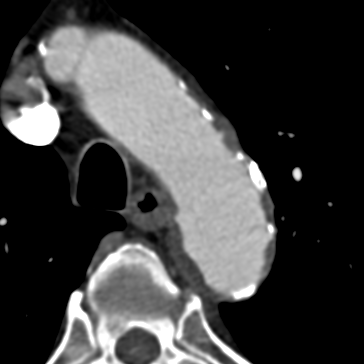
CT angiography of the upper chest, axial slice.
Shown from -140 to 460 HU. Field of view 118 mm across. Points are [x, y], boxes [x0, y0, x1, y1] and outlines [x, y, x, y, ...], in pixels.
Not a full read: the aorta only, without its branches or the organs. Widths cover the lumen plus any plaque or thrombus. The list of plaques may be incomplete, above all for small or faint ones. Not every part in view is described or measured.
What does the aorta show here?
Aortic arch outline [77, 34, 118, 34, 157, 61, 182, 67, 211, 109, 238, 132, 259, 161, 277, 201, 279, 231, 273, 268, 250, 297, 210, 297, 177, 264, 173, 233, 179, 205, 171, 189, 153, 167, 95, 120, 75, 81, 56, 79, 37, 62, 41, 49, 60, 53]: no aneurysm, dissection or stenosis, seen along its length, about 33 mm in width. Non-calcified plaque or thrombus: outline [176, 229, 182, 232, 182, 245, 199, 266, 205, 282, 225, 292, 227, 299, 206, 295, 177, 264, 173, 253]; outline [167, 63, 182, 67, 197, 82, 207, 99, 206, 105, 199, 106, 191, 98, 190, 89, 182, 79, 171, 74]; outline [215, 115, 223, 117, 238, 132, 251, 157, 245, 159, 238, 149, 231, 152, 225, 147, 222, 137, 212, 128]. Calcified plaque: [42, 49]; [182, 85]; [206, 114]; [248, 292]; [254, 172]; [270, 228].